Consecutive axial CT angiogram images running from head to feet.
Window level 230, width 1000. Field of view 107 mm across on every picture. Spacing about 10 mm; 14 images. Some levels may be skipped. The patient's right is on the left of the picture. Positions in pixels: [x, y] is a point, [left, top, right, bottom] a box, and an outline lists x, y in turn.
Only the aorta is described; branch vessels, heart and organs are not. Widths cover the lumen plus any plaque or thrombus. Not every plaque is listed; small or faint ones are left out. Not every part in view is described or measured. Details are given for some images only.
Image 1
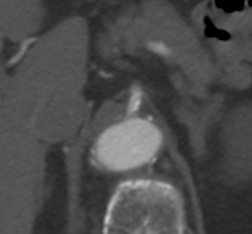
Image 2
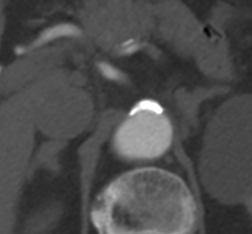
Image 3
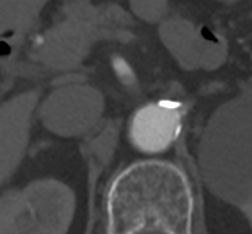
Image 1. Aorta [91, 99, 166, 172]: no aneurysm, dissection or stenosis, short axis about 25 mm (oblique cut). Non-calcified plaque or thrombus: [158, 123], on the left anterior side.
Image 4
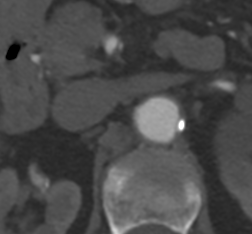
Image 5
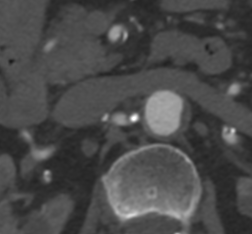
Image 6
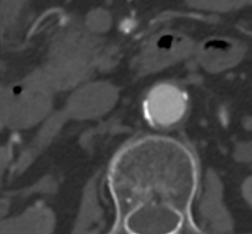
Image 6. Abdominal aorta [142, 82, 189, 128]: not aneurysmal, dissected or narrowed, about 21 mm across. Contrast-filled lumen: [166, 104]. Calcified plaque: [147, 115], along the right wall; [184, 95], on the left anterior side.
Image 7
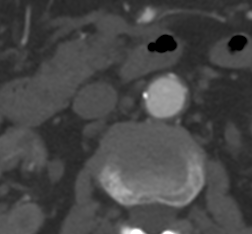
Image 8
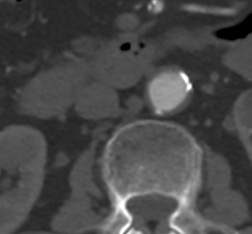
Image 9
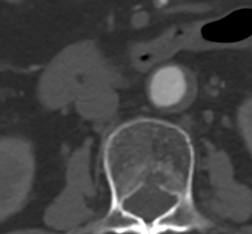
Image 9. Abdominal aorta [146, 66, 194, 111]: no aneurysm, dissection or stenosis, about 21 mm across. Contrast-filled lumen: [168, 86]. Non-calcified plaque or thrombus: [190, 94], on the left side.
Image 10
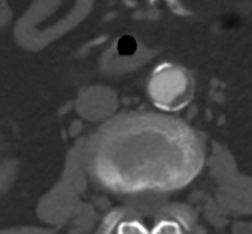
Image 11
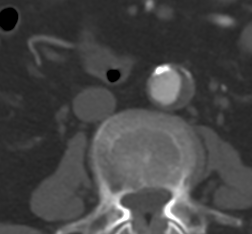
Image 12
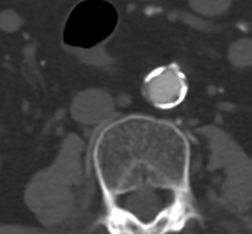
Image 11. Abdominal aorta [148, 65, 193, 109]: single lumen, without aneurysm or stenosis, about 20 mm across. Contrast-filled lumen: [165, 89]. Non-calcified plaque or thrombus: [187, 91], along the left posterior wall. Calcified plaque: [159, 70], on the right anterior side.
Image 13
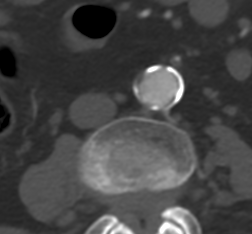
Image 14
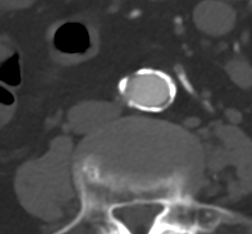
Image 14. Abdominal aorta [120, 68, 174, 111]: single lumen, without aneurysm or stenosis, about 19 mm wide, cut at a slant. Contrast-filled lumen: [147, 89]. Calcified plaque: [122, 84], on the right side; [172, 92], on the left side.
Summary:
No dissection or stenosis on these images. Atherosclerosis, with calcified plaque and non-calcified plaque or thrombus.